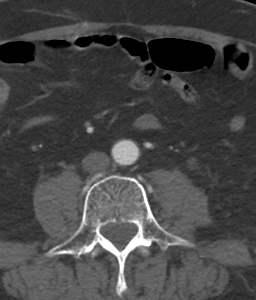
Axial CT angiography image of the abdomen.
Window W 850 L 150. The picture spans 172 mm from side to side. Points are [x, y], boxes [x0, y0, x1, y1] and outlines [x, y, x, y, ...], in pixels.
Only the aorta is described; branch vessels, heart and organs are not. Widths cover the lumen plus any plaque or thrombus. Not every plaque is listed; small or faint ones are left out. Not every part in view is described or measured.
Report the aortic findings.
Abdominal aorta [113, 141, 137, 163]: not aneurysmal, dissected or narrowed, diameter about 16 mm. Lumen: near 330 HU.